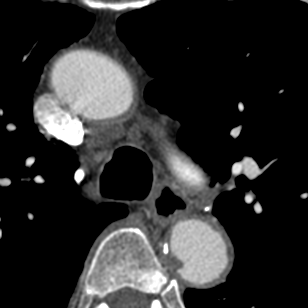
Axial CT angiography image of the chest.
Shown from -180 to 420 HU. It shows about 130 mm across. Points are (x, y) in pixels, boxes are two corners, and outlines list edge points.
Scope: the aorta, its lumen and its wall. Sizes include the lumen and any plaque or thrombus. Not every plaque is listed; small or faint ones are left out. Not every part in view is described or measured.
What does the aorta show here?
Ascending aorta: outline (73, 51) (89, 51) (105, 56) (125, 73) (132, 88) (132, 100) (125, 110) (105, 118) (76, 116) (71, 112) (69, 106) (57, 96) (52, 85) (52, 72) (55, 64) (65, 54)
- finding: single lumen, without aneurysm or stenosis
- size: about 27 mm wide, cut at a slant
Descending aorta: outline (190, 219) (206, 219) (216, 223) (225, 231) (230, 243) (230, 258) (225, 270) (210, 281) (189, 282) (179, 278) (161, 254) (161, 246) (174, 227) (179, 222)
- finding: not aneurysmal, dissected or narrowed
- size: diameter about 28 mm
- contrast-filled lumen: (205, 249), about 260 HU
- non-calcified plaque or thrombus: outline (169, 248) (184, 263) (174, 273) (166, 259), on the right posterior side; outline (206, 220) (216, 223) (225, 231) (230, 243) (230, 256) (226, 255) (226, 246) (220, 233) (213, 230), on the left anterior side
- calcified plaque: (165, 250), on the right side